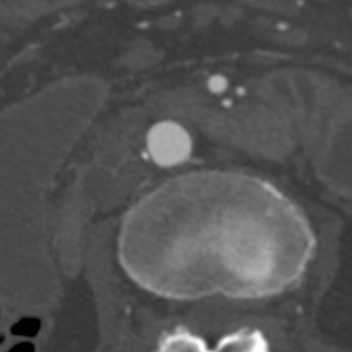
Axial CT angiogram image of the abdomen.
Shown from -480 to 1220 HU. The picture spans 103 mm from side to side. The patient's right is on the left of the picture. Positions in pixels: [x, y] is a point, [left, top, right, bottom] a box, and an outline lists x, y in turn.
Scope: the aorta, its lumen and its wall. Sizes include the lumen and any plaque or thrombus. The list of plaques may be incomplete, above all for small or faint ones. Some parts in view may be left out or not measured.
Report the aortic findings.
Abdominal aorta outline [162, 120, 173, 120, 190, 135, 190, 156, 183, 163, 159, 165, 143, 156, 147, 130]: single lumen, without aneurysm or stenosis, measuring 14 by 13 mm.